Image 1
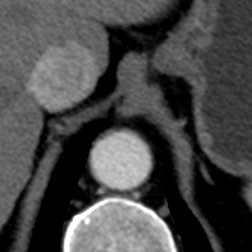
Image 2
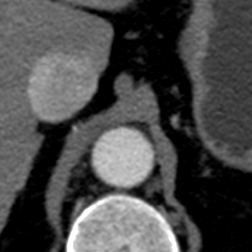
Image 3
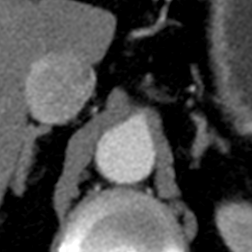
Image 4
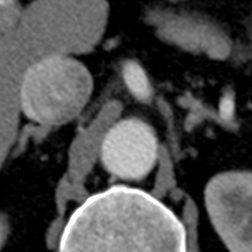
Consecutive axial CT angiography images running from head to feet.
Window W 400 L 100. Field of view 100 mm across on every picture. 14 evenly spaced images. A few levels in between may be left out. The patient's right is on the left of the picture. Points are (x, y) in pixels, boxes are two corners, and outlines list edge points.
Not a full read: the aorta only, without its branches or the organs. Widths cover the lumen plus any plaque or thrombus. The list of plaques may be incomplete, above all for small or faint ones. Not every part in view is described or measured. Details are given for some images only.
Image 2. Aorta (95, 129)-(151, 184): single lumen, without aneurysm or stenosis, about 22 mm across.
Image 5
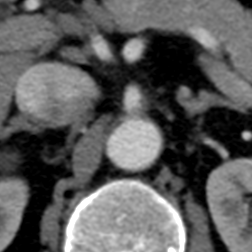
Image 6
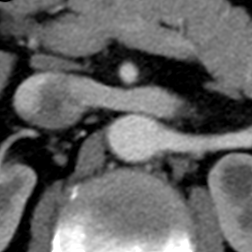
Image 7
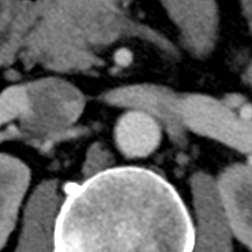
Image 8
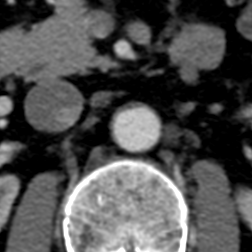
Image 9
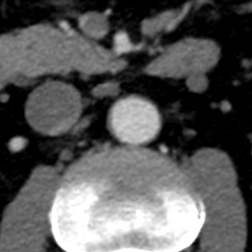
Image 6. Abdominal aorta (110, 116)-(158, 159): no aneurysm, dissection or stenosis, diameter about 19 mm.
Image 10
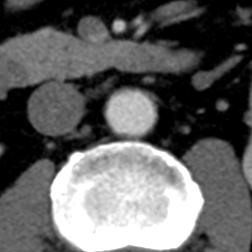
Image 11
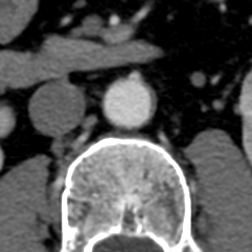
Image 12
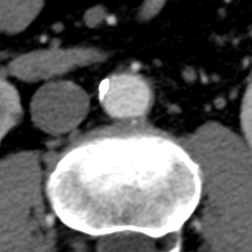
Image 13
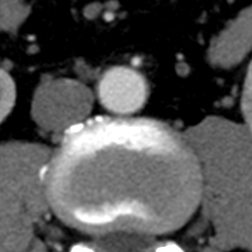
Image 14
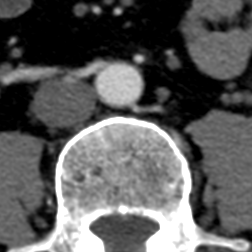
Image 13. Abdominal aorta (100, 69)-(143, 111): no aneurysm, dissection or stenosis, about 17 mm across.
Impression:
No aneurysm, dissection or stenosis on these images. Atherosclerosis, with calcified plaque.